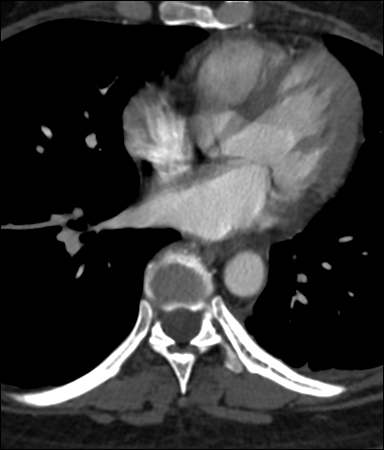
Transverse CT angiography image through the chest.
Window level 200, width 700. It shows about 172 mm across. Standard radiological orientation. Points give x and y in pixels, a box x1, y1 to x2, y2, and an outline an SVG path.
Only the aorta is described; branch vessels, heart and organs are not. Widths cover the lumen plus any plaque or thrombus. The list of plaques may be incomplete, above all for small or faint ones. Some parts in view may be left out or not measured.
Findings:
Descending thoracic aorta x1=227 y1=255 x2=261 y2=293: normal, 18 x 16 mm. Lumen: about 300 HU.
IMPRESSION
Normal aorta here.